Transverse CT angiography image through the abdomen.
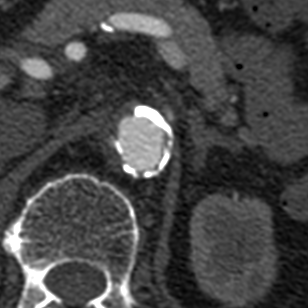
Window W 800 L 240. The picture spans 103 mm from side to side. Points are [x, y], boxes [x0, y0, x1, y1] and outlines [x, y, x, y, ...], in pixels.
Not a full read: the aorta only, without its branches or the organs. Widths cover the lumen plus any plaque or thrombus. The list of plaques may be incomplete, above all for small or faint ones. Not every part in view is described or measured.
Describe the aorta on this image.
Abdominal aorta: [101, 104, 172, 177]
- finding: wall thickening from plaque or thrombus, without a tight stenosis
- size: measuring 24 by 24 mm
- lumen: [141, 143], 45% of the cross-section
- non-calcified wall material: outline [118, 112, 123, 116, 108, 141, 118, 159, 114, 164, 101, 151, 101, 135], on the right side, about 40 HU
- wall calcification: [119, 148], on the right side; [151, 113], along the left anterior wall